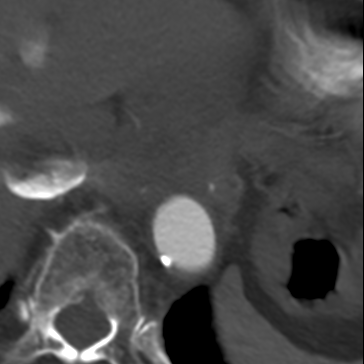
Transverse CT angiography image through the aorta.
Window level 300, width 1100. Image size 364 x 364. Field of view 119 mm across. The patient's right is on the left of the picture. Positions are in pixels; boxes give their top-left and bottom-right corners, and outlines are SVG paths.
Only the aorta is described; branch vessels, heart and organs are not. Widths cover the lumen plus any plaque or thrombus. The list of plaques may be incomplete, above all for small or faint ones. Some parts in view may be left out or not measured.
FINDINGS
Aorta x1=155 y1=198 x2=213 y2=279: no aneurysm, dissection or stenosis, about 19 mm wide, cut at a slant. Non-calcified wall material: outline M176 268H202L203 275L199 279H184L175 275Z, on the posterior side, near 110 HU. Wall calcification: (x=165, y=260), along the right posterior wall.
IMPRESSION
No aneurysm, dissection or stenosis here. Atherosclerosis, with calcified plaque and non-calcified plaque or thrombus.